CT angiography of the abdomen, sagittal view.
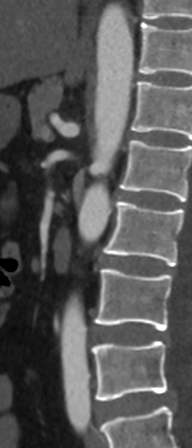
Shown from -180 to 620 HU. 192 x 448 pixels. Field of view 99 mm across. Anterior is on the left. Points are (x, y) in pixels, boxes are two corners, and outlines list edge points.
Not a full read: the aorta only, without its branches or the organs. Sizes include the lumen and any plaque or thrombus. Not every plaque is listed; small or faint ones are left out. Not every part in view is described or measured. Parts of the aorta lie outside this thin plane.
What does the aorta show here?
[{"segment": "aorta from the descending thoracic part to the diaphragm", "location": "(90, 0)-(133, 174)", "finding": "not aneurysmal, dissected or narrowed", "size": "greatest width here about 18 mm", "non-calcified plaque or thrombus": "outline (111, 0) (124, 0) (131, 16) (126, 17) (122, 9) (118, 5) (113, 5), near 80 HU"},
{"segment": "abdominal aorta", "location": "(79, 185)-(110, 239)", "finding": "unremarkable", "size": "up to about 14 mm wide on this picture"},
{"segment": "abdominal aorta", "location": "(62, 304)-(89, 422)", "finding": "unremarkable", "size": "greatest width here about 13 mm"}]